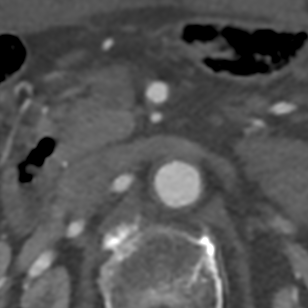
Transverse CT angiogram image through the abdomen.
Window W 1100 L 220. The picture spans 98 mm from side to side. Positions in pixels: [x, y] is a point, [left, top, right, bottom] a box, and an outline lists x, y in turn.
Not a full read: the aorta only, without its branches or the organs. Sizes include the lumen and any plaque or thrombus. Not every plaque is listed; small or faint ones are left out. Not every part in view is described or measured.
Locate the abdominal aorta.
Outline [167, 157, 180, 159, 199, 172, 199, 196, 188, 205, 169, 207, 152, 188, 150, 174].
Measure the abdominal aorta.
Diameter about 16 mm.
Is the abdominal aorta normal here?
No aneurysm, dissection or stenosis.
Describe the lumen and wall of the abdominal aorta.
Contrast-filled lumen: about 420 HU.